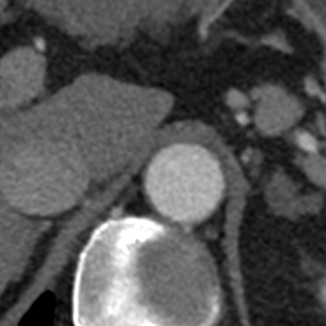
Axial CT angiography image of the aorta.
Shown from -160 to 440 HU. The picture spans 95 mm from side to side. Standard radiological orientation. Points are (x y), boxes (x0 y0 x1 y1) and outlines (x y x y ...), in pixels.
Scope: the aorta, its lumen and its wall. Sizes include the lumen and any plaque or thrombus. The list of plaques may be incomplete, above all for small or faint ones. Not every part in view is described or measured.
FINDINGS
Aorta (147 145 222 220): no aneurysm, dissection or stenosis, about 22 mm across.
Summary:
No aneurysm, dissection or stenosis here.